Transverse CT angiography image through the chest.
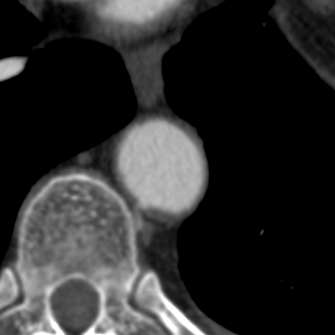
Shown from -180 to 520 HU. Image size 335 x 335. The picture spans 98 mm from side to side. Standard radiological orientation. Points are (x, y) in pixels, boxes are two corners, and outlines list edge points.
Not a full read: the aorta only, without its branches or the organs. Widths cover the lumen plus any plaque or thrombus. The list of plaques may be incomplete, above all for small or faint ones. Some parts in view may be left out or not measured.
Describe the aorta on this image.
Descending aorta outline (145, 116) (177, 118) (201, 142) (208, 167) (206, 190) (180, 216) (147, 216) (129, 200) (112, 174) (112, 142) (129, 123): no aneurysm, dissection or stenosis, about 29 mm across. Patent lumen: (161, 165). Non-calcified wall material: (114, 154), along the right wall; (158, 213), on the posterior side.